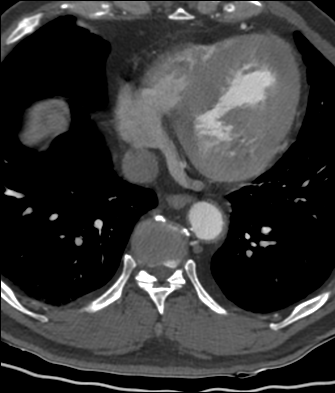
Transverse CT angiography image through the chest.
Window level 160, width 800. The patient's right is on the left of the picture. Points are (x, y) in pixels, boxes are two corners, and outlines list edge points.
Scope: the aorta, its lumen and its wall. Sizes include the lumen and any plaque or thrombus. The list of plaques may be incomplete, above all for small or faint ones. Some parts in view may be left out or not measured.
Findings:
Descending thoracic aorta (190, 203)-(226, 241): not aneurysmal, dissected or narrowed. Non-calcified wall material: (221, 234), along the left posterior wall, near 80 HU.
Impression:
No aneurysm, dissection or stenosis here. Atherosclerosis, with non-calcified plaque or thrombus.